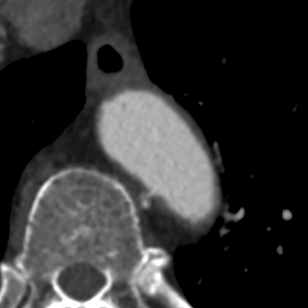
Axial CT angiography image of the chest.
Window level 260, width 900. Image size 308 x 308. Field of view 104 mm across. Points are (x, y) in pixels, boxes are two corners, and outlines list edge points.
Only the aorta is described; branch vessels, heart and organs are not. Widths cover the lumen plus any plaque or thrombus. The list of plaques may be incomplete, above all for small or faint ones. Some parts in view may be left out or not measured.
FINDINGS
Descending aorta (99, 90)-(214, 218): no aneurysm, dissection or stenosis, seen along its length, about 25 mm in width.
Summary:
No aneurysm, dissection or stenosis here.